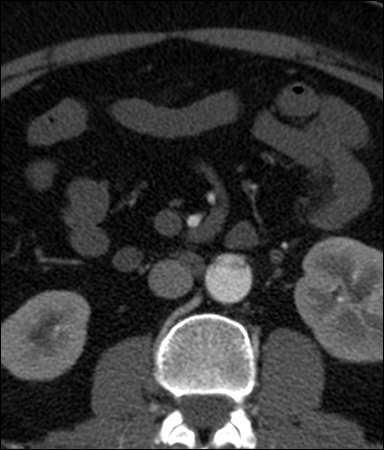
Axial CT angiography image of the abdomen.
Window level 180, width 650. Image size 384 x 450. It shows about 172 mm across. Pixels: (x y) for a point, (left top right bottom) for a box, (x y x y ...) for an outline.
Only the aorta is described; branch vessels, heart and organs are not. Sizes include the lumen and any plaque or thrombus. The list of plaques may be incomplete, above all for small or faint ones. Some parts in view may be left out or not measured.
Aorta:
Abdominal aorta outline (221 255 236 255 249 268 251 275 248 291 234 302 217 300 206 286 207 270): dissection, 22 x 20 mm. True lumen: outline (221 255 236 255 242 260 242 267 216 264), along the anterior wall, about 230 HU. False lumen: (227 284), about 300 HU.
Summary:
Dissection of the abdominal aorta.